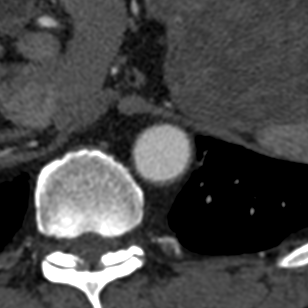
Axial CT angiography image of the aorta.
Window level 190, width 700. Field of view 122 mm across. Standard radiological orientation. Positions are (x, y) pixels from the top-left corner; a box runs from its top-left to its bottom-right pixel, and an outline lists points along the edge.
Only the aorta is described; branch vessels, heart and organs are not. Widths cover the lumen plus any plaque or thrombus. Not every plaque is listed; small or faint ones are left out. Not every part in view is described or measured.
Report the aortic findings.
Aorta outline (160, 127) (177, 130) (187, 142) (184, 166) (167, 178) (146, 176) (136, 161) (139, 141): not aneurysmal, dissected or narrowed, measuring 22 by 20 mm.